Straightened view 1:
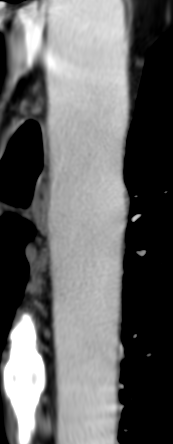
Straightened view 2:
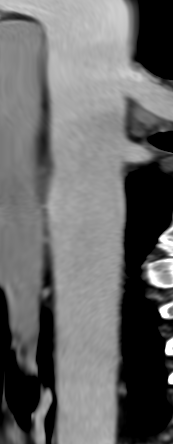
CT angiography: the aorta straightened along its center line, two perpendicular views.
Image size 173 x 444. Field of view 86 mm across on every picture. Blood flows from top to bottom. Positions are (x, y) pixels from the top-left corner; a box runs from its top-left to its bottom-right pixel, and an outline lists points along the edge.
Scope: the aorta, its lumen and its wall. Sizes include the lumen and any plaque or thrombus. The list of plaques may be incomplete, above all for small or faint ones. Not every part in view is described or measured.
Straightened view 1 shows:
Aorta from the ascending part to the descending thoracic part outline (48, 0) (121, 0) (123, 5) (127, 116) (120, 148) (124, 226) (118, 248) (115, 322) (115, 350) (123, 357) (116, 358) (113, 367) (114, 443) (60, 443) (59, 439) (56, 268) (49, 226) (54, 177) (45, 66): wider than usual in the ascending part and in the arch, up to about 40 mm wide on this picture.
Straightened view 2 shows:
Aorta from the ascending part to the descending thoracic part outline (46, 0) (124, 0) (128, 58) (138, 71) (123, 100) (120, 125) (137, 161) (121, 161) (118, 173) (124, 205) (113, 443) (58, 443) (58, 294) (44, 210) (55, 167) (47, 42) (40, 21) (18, 12): mildly dilated in the ascending part and in the arch, up to about 42 mm wide on this picture.
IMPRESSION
Mild dilatation of the ascending aorta and aortic arch.